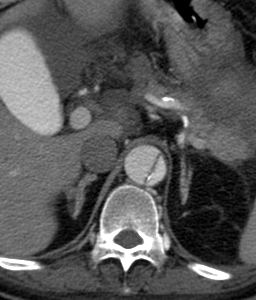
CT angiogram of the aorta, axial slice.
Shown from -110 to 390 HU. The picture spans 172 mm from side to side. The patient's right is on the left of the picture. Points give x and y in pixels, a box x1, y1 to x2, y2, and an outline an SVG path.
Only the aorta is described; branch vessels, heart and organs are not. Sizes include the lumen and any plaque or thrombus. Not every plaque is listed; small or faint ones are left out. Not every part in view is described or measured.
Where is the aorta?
x1=125 y1=145 x2=165 y2=185.
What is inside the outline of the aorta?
True lumen: outline M161 156L165 165V173L160 180L152 185H147L146 181L155 171L154 169Z, on the left posterior side, near 250 HU. False lumen: outline M144 145L156 148L159 152L155 157L150 171L146 172L147 175L144 177L143 183H139L133 180L126 172L125 158L134 148L138 146L140 148Z, on the right anterior side, about 210 HU. Calcified plaque: (x=149, y=178), on the posterior side.
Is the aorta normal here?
Dissected, with a true and a false lumen.
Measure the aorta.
About 27 mm across.